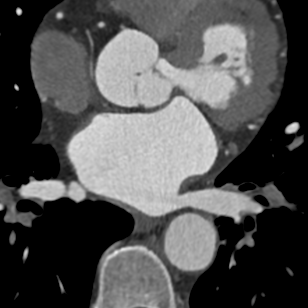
CT angiogram of the chest, axial slice.
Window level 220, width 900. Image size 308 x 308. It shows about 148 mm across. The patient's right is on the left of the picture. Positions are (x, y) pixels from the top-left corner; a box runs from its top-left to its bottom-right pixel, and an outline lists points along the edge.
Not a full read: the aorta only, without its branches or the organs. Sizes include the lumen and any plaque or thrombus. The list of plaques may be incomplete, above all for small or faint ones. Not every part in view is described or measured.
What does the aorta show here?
Proximal ascending aorta outline (124, 30) (135, 30) (149, 37) (156, 44) (156, 57) (159, 60) (165, 60) (174, 69) (174, 82) (161, 103) (120, 105) (109, 99) (97, 85) (96, 68) (100, 54) (107, 44): slightly wide (borderline), with no dissection or stenosis, about 37 mm across.
Descending thoracic aorta outline (184, 213) (199, 214) (208, 219) (215, 230) (214, 255) (205, 268) (196, 271) (183, 271) (177, 268) (164, 252) (164, 234) (171, 220): not aneurysmal, dissected or narrowed, measuring 29 by 25 mm.